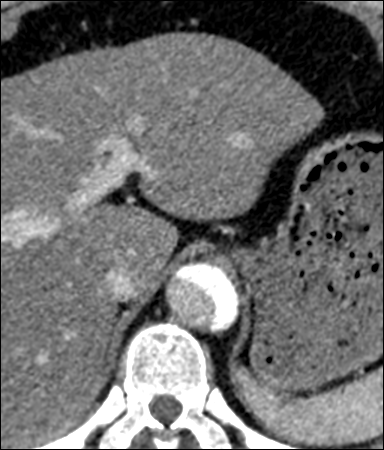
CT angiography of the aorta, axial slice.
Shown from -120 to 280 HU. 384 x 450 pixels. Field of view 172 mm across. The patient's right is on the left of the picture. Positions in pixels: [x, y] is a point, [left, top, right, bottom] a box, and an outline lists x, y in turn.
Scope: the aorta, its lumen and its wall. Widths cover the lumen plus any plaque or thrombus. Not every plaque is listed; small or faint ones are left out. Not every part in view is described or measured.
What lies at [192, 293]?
True lumen of the aorta.
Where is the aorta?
[168, 263, 237, 329].
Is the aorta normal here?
Dissected, with a true and a false lumen.
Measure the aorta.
Short axis about 30 mm (oblique cut).
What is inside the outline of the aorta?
True lumen: outline [180, 278, 188, 279, 191, 285, 197, 285, 203, 291, 200, 298, 196, 297, 194, 300, 201, 300, 210, 307, 209, 317, 205, 317, 204, 311, 201, 314, 182, 313, 182, 302, 179, 309, 171, 306, 172, 295, 168, 294, 168, 290, 173, 288, 174, 284, 179, 284], on the right side, near 160 HU. False lumen: outline [198, 263, 219, 267, 234, 285, 237, 294, 237, 313, 224, 329, 210, 329, 210, 318, 215, 310, 209, 296, 190, 279, 176, 276, 176, 271, 180, 267], along the left anterior wall, about 340 HU.